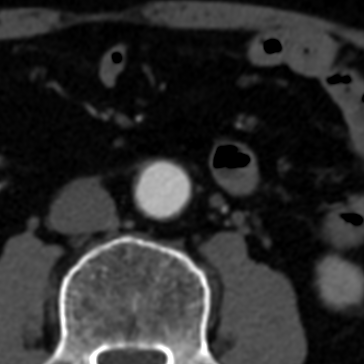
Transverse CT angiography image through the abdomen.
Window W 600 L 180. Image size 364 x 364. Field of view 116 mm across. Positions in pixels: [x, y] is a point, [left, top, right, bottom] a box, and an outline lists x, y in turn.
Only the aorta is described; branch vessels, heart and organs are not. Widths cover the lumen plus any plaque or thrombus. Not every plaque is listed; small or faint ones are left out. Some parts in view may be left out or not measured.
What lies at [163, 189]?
Lumen of the abdominal aorta.
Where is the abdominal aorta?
[138, 163, 187, 215].
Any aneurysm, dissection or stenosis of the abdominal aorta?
No aneurysm, dissection or stenosis.
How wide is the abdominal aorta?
Diameter about 16 mm.
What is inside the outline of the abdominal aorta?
Lumen: near 300 HU.